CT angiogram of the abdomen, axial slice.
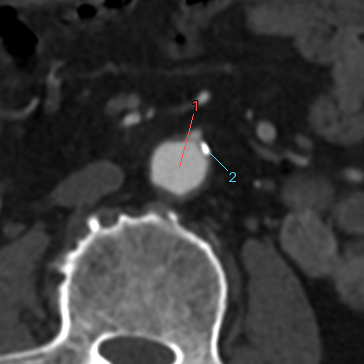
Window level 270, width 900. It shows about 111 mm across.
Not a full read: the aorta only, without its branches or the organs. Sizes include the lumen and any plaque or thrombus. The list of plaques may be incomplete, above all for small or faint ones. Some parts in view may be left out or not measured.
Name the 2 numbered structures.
1. Lumen of the abdominal aorta.
2. Wall calcification in the abdominal aorta.
No aneurysm, dissection or stenosis here. Atherosclerosis, with calcified plaque.